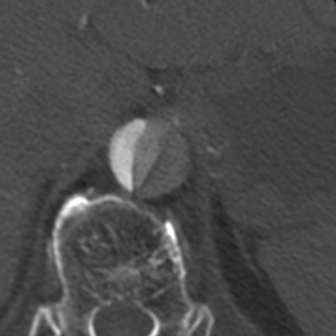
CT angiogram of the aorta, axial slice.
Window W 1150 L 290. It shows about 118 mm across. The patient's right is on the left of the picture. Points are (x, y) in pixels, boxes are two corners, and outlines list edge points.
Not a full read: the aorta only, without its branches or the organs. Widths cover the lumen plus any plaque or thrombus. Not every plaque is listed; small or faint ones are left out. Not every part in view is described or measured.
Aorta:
Aorta (109, 119)-(183, 189): dissected segment, about 26 mm across. True lumen: (123, 148), on the right side, about 540 HU. Non-calcified wall material: outline (147, 129) (168, 131) (183, 148) (183, 167) (179, 175) (163, 187) (144, 187) (134, 181) (134, 161) (140, 161) (137, 168) (142, 168) (144, 173) (151, 160) (139, 149) (139, 140) (148, 135), on the left side.
IMPRESSION
Dissection of the aorta.